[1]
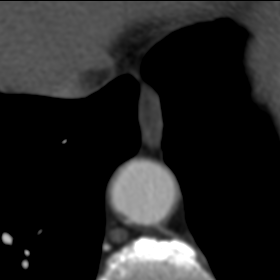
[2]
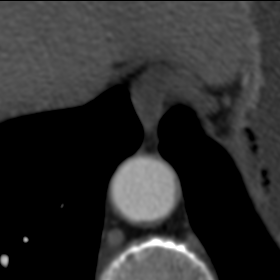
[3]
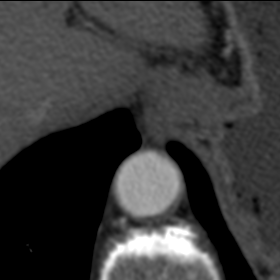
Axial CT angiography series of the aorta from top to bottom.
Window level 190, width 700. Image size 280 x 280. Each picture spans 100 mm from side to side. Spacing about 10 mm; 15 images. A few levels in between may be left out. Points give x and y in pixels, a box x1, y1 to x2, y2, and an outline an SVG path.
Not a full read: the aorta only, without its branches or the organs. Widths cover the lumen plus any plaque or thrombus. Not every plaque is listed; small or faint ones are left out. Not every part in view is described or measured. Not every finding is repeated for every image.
Image 1. Descending aorta x1=109 y1=159 x2=179 y2=228: not aneurysmal, dissected or narrowed, 26 x 25 mm. Lumen: (x=144, y=191).
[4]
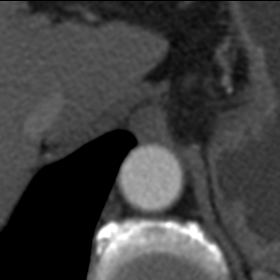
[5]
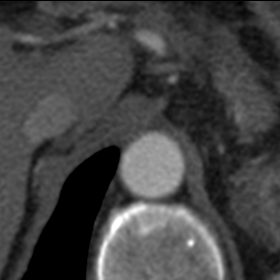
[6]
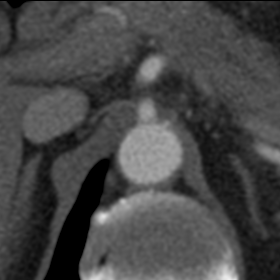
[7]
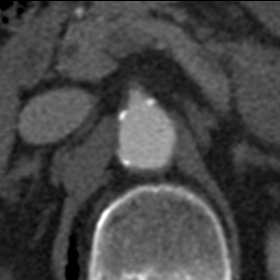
Image 7. Aorta x1=115 y1=99 x2=176 y2=172: single lumen, without aneurysm or stenosis, measuring 26 by 22 mm. Lumen: (x=148, y=138). Calcified plaque: (x=122, y=115), along the right anterior wall; (x=126, y=162), along the right posterior wall; (x=150, y=102), on the anterior side.
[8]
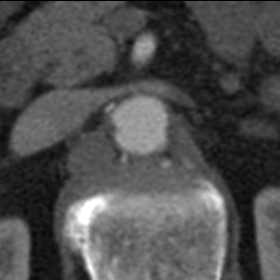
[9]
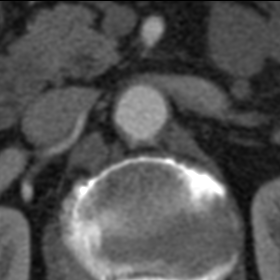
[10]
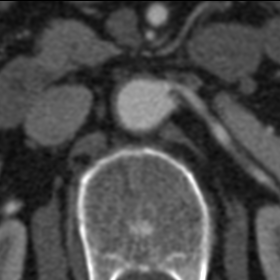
Image 9. Aorta x1=111 y1=81 x2=170 y2=147: no aneurysm, dissection or stenosis, diameter about 23 mm. Lumen: (x=141, y=111). Non-calcified plaque or thrombus: (x=123, y=135), on the right posterior side; (x=160, y=134), on the left posterior side.
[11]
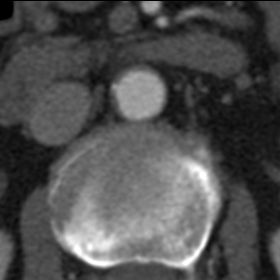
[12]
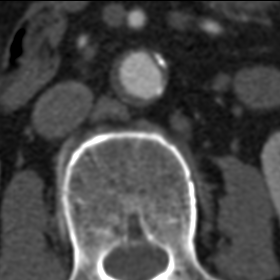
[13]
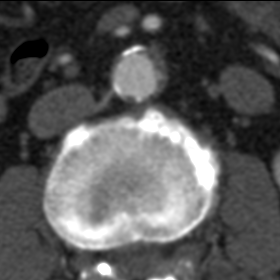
Image 11. Abdominal aorta x1=111 y1=64 x2=168 y2=121: single lumen, without aneurysm or stenosis, measuring 20 by 20 mm. Lumen: (x=140, y=95). Non-calcified plaque or thrombus: (x=139, y=67), on the anterior side.
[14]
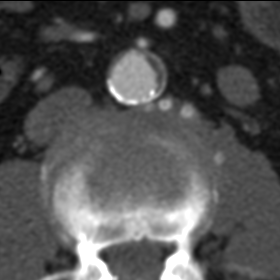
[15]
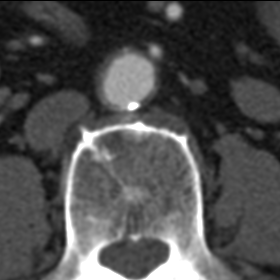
Image 15. Abdominal aorta x1=94 y1=47 x2=161 y2=113: single lumen, without aneurysm or stenosis, 25 x 23 mm. Lumen: (x=130, y=77). Non-calcified plaque or thrombus: (x=101, y=72), along the right anterior wall; (x=157, y=83), along the left wall. Calcified plaque: (x=132, y=106), along the posterior wall.
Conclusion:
No aneurysm, dissection or stenosis on these images. Atherosclerosis, with calcified plaque and non-calcified plaque or thrombus.